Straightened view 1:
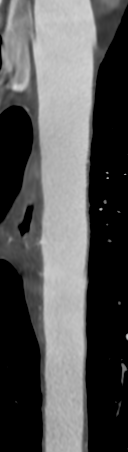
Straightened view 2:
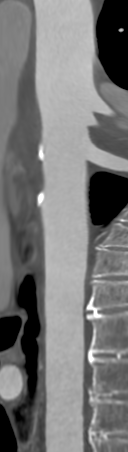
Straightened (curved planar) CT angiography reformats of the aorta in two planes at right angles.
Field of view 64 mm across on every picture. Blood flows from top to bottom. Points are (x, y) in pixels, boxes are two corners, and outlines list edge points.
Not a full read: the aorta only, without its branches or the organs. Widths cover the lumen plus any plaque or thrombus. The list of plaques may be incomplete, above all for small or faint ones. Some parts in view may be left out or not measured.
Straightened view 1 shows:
Aorta from the ascending part to the descending thoracic part (32, 0)-(95, 451): single lumen, without aneurysm or stenosis, up to about 30 mm wide on this picture.
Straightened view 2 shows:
Aorta from the ascending part to the descending thoracic part (34, 0)-(101, 451): no aneurysm, dissection or stenosis, up to about 29 mm wide on this picture. Calcified plaque: (40, 198); (41, 154).
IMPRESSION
No aneurysm, dissection or stenosis here. Atherosclerosis, with aortic wall calcification.